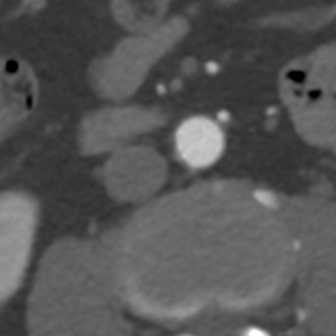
Axial CT angiogram image of the abdomen.
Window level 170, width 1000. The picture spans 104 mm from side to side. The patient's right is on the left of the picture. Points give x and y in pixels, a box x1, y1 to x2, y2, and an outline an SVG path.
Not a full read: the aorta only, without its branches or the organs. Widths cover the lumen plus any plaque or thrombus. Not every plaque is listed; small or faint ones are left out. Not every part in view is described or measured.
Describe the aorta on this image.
Abdominal aorta: outline M192 116L213 120L224 134V148L206 166H188L175 153V131Z
- finding: no aneurysm, dissection or stenosis
- size: diameter about 16 mm
- lumen: near 420 HU